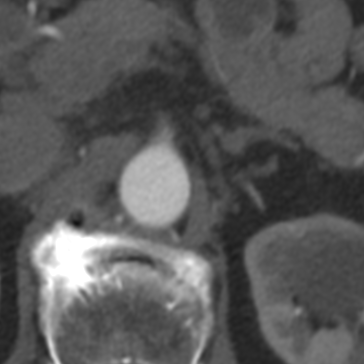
Axial CT angiogram image of the abdomen.
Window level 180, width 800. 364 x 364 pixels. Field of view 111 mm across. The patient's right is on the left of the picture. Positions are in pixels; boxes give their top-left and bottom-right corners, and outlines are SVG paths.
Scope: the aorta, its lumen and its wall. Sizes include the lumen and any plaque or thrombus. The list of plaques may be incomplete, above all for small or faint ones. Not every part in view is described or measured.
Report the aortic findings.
Abdominal aorta outline M149 146H169L183 164L189 181L183 210L163 226L138 222L120 198L124 169Z: no aneurysm, dissection or stenosis, 25 x 21 mm.